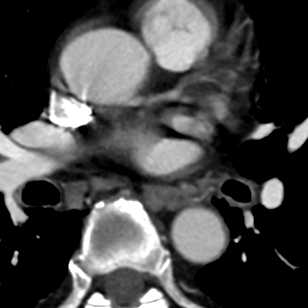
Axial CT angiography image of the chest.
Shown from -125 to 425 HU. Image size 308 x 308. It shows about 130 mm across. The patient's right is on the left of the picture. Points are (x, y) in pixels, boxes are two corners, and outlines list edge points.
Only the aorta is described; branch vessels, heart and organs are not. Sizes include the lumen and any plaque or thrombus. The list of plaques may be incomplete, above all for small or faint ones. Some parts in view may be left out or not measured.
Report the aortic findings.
[{"segment": "proximal ascending aorta", "location": "outline (77, 28) (93, 28) (119, 36) (129, 41) (143, 57) (142, 78) (123, 97) (106, 102) (100, 107) (79, 108) (69, 104) (62, 96) (54, 77) (54, 52) (62, 38)", "finding": "no dissection or stenosis seen; the true width is hard to judge on this cut", "size": "about 34 mm wide, cut at a slant", "lumen": "near 250 HU"},
{"segment": "descending thoracic aorta", "location": "outline (189, 210) (202, 210) (213, 214) (223, 232) (221, 247) (207, 259) (186, 256) (176, 243) (176, 221)", "finding": "no aneurysm, dissection or stenosis", "size": "measuring 22 by 20 mm", "lumen": "near 250 HU"}]